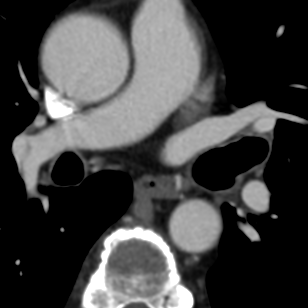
Axial CT angiogram image of the chest.
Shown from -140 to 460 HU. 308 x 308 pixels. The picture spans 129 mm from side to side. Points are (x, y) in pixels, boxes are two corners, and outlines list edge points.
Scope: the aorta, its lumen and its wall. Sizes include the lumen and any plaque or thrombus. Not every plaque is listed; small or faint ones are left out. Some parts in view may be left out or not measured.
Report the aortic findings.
[{"segment": "ascending aorta", "location": "outline (73, 18) (89, 18) (102, 23) (120, 41) (126, 55) (123, 79) (107, 95) (94, 100) (62, 92) (47, 71) (47, 42) (60, 26)", "finding": "single lumen, without aneurysm or stenosis", "size": "diameter about 34 mm"},
{"segment": "descending thoracic aorta", "location": "outline (190, 203) (203, 203) (216, 217) (216, 232) (203, 248) (183, 247) (173, 237) (173, 216) (182, 206)", "finding": "unremarkable", "size": "about 19 mm across"}]